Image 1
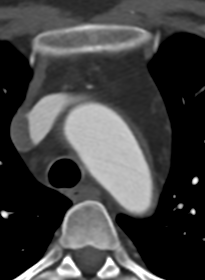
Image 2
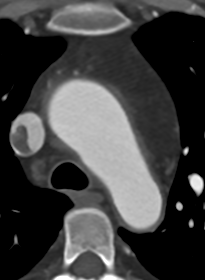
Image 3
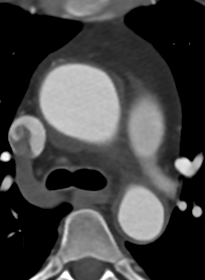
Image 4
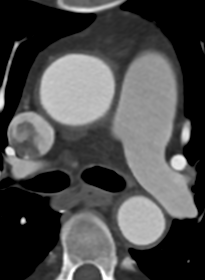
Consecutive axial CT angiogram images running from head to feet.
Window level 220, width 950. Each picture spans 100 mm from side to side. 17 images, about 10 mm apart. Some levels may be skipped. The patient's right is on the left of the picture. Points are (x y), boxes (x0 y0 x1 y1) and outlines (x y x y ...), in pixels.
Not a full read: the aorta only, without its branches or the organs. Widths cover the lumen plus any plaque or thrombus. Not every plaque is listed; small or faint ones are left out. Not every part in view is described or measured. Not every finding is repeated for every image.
Image 1. Aortic arch outline (87 103 99 104 113 111 126 124 137 142 151 179 151 200 142 212 132 212 121 205 90 172 66 137 65 122 69 113 77 106): normal, cut lengthwise, about 27 mm wide.
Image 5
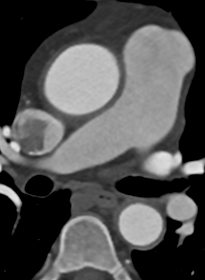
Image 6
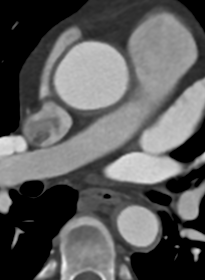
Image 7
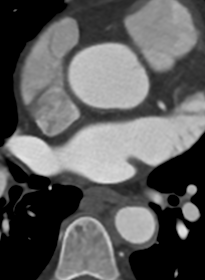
Image 5. Ascending aorta (46 44 118 114): borderline in width, below aneurysm size; no dissection or stenosis, about 35 mm across. Descending aorta (120 205 162 245): unremarkable, about 21 mm across.
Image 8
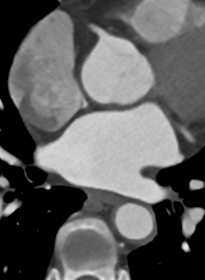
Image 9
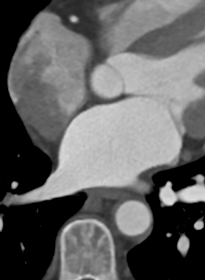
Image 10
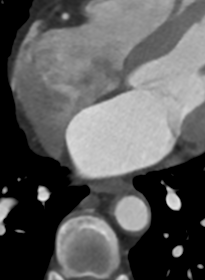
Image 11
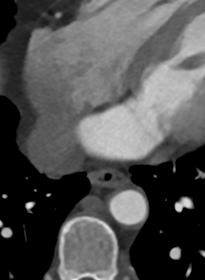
Image 11. Descending aorta (110 191 145 223): normal, about 17 mm across.
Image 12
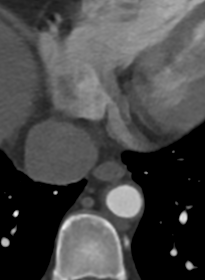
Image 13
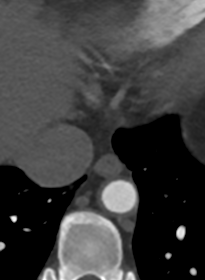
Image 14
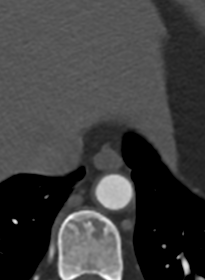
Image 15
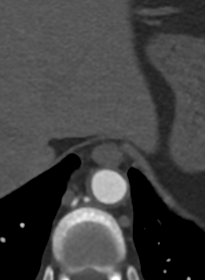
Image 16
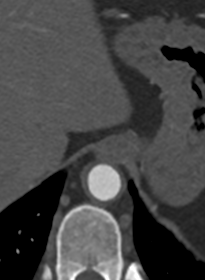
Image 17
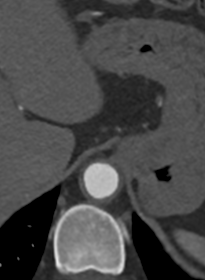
Image 15. Descending aorta (92 170 126 202): unremarkable, diameter about 16 mm.
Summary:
Borderline calibre of the ascending aorta, seen from images 3 to 5. No dissection or stenosis on these images.